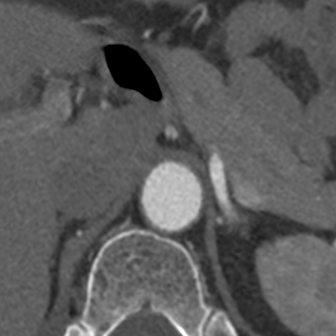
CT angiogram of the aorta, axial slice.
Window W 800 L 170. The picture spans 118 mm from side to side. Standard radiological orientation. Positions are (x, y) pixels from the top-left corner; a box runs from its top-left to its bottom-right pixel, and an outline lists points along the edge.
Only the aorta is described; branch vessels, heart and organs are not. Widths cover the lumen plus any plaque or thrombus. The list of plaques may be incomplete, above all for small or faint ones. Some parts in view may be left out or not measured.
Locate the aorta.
(142, 162)-(202, 229).
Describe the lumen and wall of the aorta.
Contrast-filled lumen: about 360 HU.
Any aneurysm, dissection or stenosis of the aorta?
Single lumen, without aneurysm or stenosis.
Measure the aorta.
About 23 mm across.